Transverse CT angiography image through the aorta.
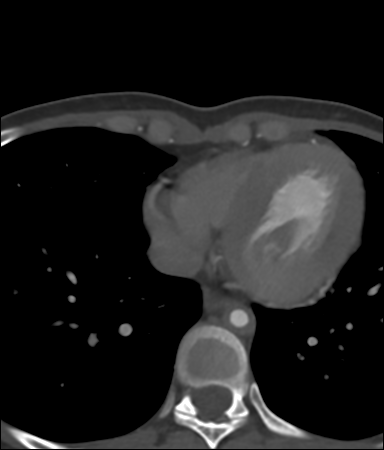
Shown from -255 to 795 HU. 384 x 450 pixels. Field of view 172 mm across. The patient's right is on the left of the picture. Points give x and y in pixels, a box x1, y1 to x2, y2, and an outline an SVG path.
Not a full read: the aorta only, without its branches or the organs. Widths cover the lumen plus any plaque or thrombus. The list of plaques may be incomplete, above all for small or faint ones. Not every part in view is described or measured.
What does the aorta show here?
[{"segment": "aorta", "location": "x1=231 y1=311 x2=246 y2=326", "finding": "not aneurysmal, dissected or narrowed", "size": "8 x 7 mm"}]